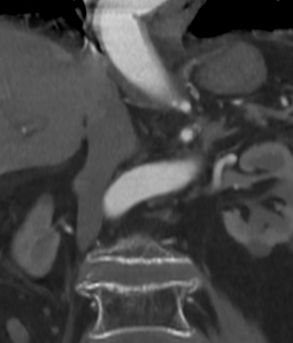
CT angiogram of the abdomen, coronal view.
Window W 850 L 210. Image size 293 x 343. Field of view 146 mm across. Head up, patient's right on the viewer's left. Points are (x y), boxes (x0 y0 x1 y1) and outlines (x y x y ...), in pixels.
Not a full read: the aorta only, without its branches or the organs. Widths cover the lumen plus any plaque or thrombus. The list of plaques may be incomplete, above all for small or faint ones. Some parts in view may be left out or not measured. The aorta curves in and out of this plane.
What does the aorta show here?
Aorta from the descending thoracic part to the abdominal part outline (100 0 165 0 140 16 147 27 144 31 147 37 143 40 163 72 167 87 163 88 163 92 152 92 137 85 113 62 102 40 101 31 94 20): single lumen, without aneurysm or stenosis, greatest width here about 22 mm.
Abdominal aorta outline (154 164 191 164 193 168 188 180 181 185 142 197 120 212 108 213 105 196 113 183 136 168): no aneurysm, dissection or stenosis, up to about 14 mm wide on this picture.